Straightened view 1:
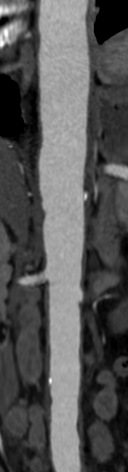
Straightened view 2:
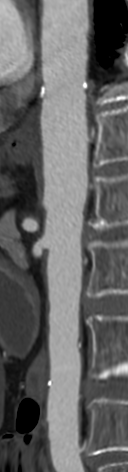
CT angiography: the aorta straightened along its center line, two perpendicular views.
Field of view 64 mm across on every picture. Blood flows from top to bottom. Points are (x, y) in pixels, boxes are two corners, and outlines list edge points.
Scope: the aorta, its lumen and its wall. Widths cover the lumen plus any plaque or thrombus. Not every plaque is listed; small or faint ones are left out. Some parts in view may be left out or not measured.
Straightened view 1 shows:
Aorta from the descending thoracic part to the abdominal part: (33, 0)-(96, 471)
- finding: no aneurysm, dissection or stenosis
- size: greatest width here about 29 mm
- non-calcified wall material: outline (34, 0) (40, 0) (38, 29) (41, 41) (39, 45) (36, 43) (37, 37) (34, 35) (33, 27) (33, 19) (37, 10); outline (86, 154) (90, 156) (91, 199) (88, 198) (87, 188) (82, 187); outline (87, 0) (96, 0) (92, 13) (96, 33) (93, 37) (95, 47) (91, 49) (87, 48) (84, 22)
- wall calcification: (50, 380)
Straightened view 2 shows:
Aorta from the descending thoracic part to the abdominal part: (36, 0)-(93, 471)
- finding: no aneurysm, dissection or stenosis
- size: up to about 25 mm wide on this picture
- non-calcified wall material: (40, 14); (42, 192)
- wall calcification: (43, 89); (85, 84)
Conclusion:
No aneurysm, dissection or stenosis here. Atherosclerosis, with calcified and non-calcified wall material.